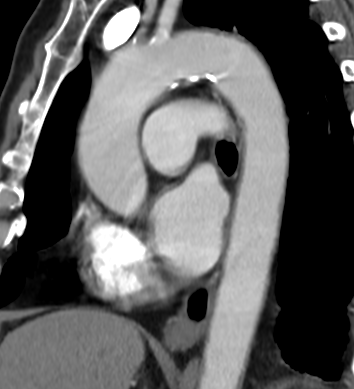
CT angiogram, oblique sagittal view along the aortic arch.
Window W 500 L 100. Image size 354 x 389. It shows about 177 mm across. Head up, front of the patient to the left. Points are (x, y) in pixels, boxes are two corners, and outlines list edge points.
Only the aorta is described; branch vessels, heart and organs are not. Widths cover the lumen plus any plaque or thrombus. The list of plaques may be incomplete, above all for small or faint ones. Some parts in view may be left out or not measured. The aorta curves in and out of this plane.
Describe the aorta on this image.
[{"segment": "aorta from the ascending part to the diaphragm", "location": "(81, 33)-(291, 388)", "finding": "no aneurysm, dissection or stenosis", "size": "up to about 29 mm wide on this picture", "non-calcified plaque or thrombus": "outline (207, 335) (209, 342) (205, 374) (201, 376) (198, 359) (202, 354) (200, 349) (205, 344) (203, 341); outline (236, 113) (244, 118) (247, 126) (246, 146) (243, 145) (242, 136) (239, 134); outline (248, 43) (261, 52) (273, 76) (271, 80) (268, 79) (267, 72) (259, 58) (251, 52)", "calcified plaque": "(153, 40); (174, 85); (193, 79); (211, 77)"}]